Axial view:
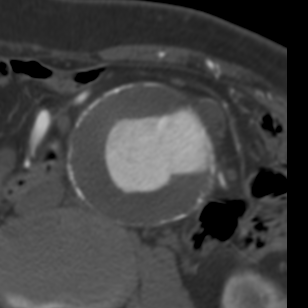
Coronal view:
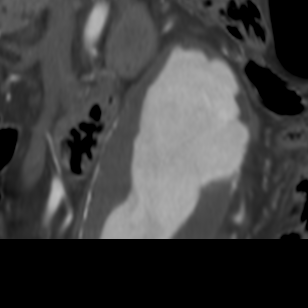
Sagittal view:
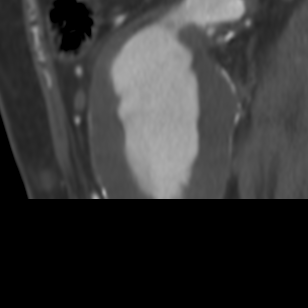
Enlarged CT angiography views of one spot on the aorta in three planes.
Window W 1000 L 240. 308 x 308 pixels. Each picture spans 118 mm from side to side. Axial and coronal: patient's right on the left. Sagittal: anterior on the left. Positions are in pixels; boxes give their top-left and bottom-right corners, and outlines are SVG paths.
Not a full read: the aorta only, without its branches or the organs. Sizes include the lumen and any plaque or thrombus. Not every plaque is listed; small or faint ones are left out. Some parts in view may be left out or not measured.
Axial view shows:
Abdominal aorta x1=68 y1=82 x2=216 y2=228: aneurysmal dilatation, diameter about 57 mm. Contrast-filled lumen: outline M187 109L205 127L214 171L211 172L208 167L199 172L172 173L170 179L160 187L149 191H128L119 187L110 177L105 159L108 133L115 123L122 119L161 117Z, about 370 HU. Non-calcified plaque or thrombus: (x=89, y=148).
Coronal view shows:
Abdominal aorta x1=74 y1=39 x2=257 y2=238: aneurysmal dilatation, greatest width here about 52 mm. Contrast-filled lumen: (x=189, y=129). Non-calcified plaque or thrombus: (x=115, y=175); (x=210, y=210).
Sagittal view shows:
Abdominal aorta outline M205 0H253V8L245 9L250 14L241 16L248 19V24H244L229 40H220L223 25L216 21Z: no aneurysm, dissection or stenosis, only partly in this plane. Contrast-filled lumen: (x=227, y=10). Non-calcified plaque or thrombus: (x=228, y=26).
Abdominal aorta x1=87 y1=0 x2=239 y2=198: aneurysm, greatest width here about 54 mm. Contrast-filled lumen: (x=156, y=101). Non-calcified plaque or thrombus: (x=108, y=153); (x=212, y=163).
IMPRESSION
Aneurysm of the abdominal aorta. Non-calcified plaque or thrombus.